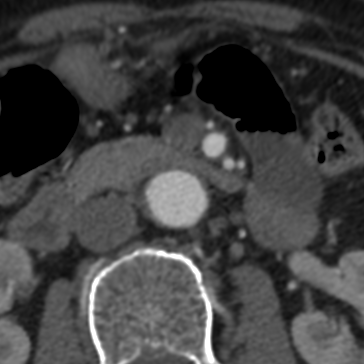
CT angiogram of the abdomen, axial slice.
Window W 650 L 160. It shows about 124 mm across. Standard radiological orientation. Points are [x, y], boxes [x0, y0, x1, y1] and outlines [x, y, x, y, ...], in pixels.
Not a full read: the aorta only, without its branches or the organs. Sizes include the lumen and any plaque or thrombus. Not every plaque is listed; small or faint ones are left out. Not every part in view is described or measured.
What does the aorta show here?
Abdominal aorta [147, 170, 205, 224]: single lumen, without aneurysm or stenosis, about 20 mm across.